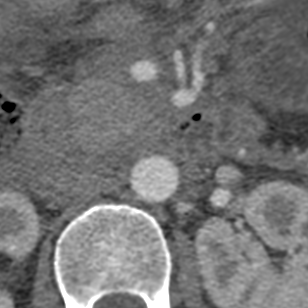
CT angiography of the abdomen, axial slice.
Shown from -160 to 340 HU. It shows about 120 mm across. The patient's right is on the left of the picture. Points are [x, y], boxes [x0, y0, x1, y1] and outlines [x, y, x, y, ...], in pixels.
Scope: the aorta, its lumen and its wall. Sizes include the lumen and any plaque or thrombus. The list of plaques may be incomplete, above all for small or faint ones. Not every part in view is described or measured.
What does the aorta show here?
Abdominal aorta outline [151, 155, 167, 157, 179, 176, 176, 189, 158, 202, 148, 202, 137, 197, 130, 183, 130, 171, 134, 165, 141, 158]: single lumen, without aneurysm or stenosis, measuring 19 by 18 mm. Contrast-filled lumen: about 190 HU.